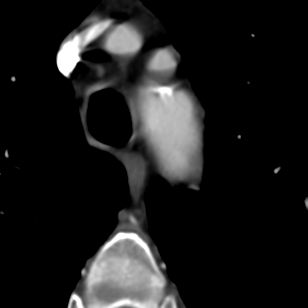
Axial CT angiography image of the upper chest.
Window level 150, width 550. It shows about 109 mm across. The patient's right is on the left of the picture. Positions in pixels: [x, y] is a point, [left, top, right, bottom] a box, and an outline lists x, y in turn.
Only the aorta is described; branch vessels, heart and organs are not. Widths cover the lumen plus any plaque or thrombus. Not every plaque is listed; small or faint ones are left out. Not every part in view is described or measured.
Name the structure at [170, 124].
Patent lumen of the aortic arch.
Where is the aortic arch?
[144, 82, 194, 168].
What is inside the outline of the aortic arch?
Patent lumen: near 270 HU.
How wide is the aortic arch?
Cut off-center by this plane.
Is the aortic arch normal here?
Single lumen, without aneurysm or stenosis.